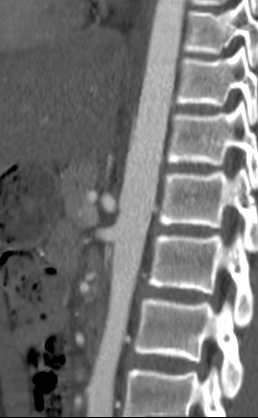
Sagittal CT angiography reformat of the abdominal aorta.
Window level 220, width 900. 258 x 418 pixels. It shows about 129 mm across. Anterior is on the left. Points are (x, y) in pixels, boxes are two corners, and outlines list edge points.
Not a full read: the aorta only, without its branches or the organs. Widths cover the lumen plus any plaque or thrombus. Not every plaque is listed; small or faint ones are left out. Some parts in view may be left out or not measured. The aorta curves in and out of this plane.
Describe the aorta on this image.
[{"segment": "aorta from the descending thoracic part to the abdominal part", "location": "outline (159, 0) (184, 0) (184, 6) (155, 196) (128, 302) (124, 338) (116, 359) (111, 416) (87, 416) (90, 383) (110, 311) (114, 243) (109, 240) (107, 232) (119, 215) (119, 199)", "finding": "normal", "size": "greatest width here about 17 mm"}]